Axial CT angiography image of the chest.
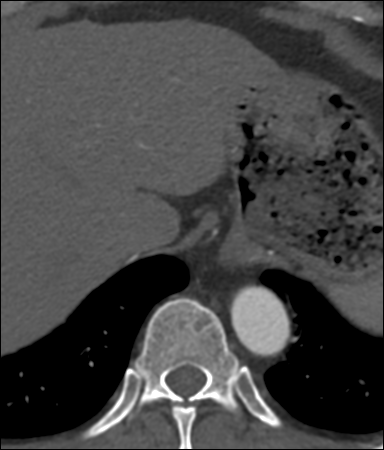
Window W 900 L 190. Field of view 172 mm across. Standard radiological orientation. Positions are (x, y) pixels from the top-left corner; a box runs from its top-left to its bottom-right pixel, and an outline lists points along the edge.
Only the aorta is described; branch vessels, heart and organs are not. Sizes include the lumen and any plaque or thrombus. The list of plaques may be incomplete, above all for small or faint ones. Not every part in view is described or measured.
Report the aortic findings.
Descending aorta outline (246, 288) (263, 288) (281, 303) (287, 318) (288, 335) (277, 351) (257, 353) (237, 335) (233, 325) (233, 304) (236, 297): not aneurysmal, dissected or narrowed, about 24 mm wide, cut at a slant.